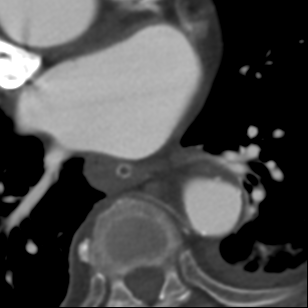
Transverse CT angiogram image through the chest.
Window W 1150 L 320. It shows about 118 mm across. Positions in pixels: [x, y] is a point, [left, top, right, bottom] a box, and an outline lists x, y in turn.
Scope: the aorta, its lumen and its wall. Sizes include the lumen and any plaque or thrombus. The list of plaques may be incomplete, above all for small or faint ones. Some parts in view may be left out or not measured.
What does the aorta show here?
Descending thoracic aorta outline [203, 163, 220, 164, 246, 191, 244, 216, 223, 233, 200, 235, 184, 214, 180, 193, 182, 179, 191, 168]: no aneurysm, dissection or stenosis, 28 x 25 mm. Contrast-filled lumen: outline [216, 178, 230, 184, 233, 192, 240, 196, 240, 211, 230, 230, 210, 235, 202, 228, 197, 231, 192, 226, 184, 192, 193, 180]. Non-calcified plaque or thrombus: outline [203, 163, 220, 164, 226, 168, 232, 174, 232, 183, 221, 181, 218, 176, 214, 179, 193, 179, 181, 192, 185, 174], on the anterior side; [244, 201], on the left side.